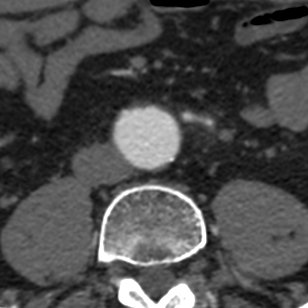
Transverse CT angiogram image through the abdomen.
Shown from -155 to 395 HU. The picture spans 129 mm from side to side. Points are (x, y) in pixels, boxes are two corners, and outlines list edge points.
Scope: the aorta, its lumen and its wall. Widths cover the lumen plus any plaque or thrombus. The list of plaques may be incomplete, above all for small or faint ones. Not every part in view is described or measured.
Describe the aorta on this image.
Abdominal aorta (114, 107)-(179, 168): mild dilatation, about 27 mm across.